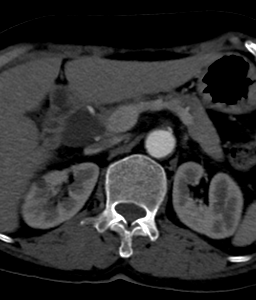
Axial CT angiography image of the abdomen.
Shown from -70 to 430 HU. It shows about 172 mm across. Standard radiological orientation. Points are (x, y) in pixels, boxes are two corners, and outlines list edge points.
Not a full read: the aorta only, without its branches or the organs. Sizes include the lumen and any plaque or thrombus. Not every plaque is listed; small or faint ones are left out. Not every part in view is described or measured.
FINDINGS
Abdominal aorta (146, 129)-(174, 157): no aneurysm, dissection or stenosis, about 20 mm across. Contrast-filled lumen: about 260 HU.
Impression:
No aneurysm, dissection or stenosis here.